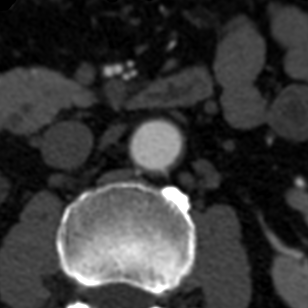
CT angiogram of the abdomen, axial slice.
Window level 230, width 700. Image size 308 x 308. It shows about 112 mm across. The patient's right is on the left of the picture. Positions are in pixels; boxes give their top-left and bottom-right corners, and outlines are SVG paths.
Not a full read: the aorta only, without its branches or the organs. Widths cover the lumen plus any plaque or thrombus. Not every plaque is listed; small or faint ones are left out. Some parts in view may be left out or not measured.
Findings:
Abdominal aorta x1=132 y1=122 x2=179 y2=168: single lumen, without aneurysm or stenosis, 18 x 17 mm. Lumen: about 330 HU.
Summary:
No aneurysm, dissection or stenosis here.